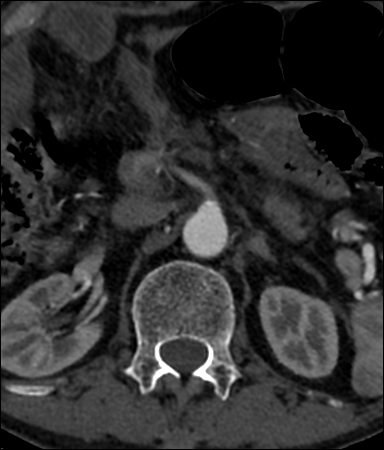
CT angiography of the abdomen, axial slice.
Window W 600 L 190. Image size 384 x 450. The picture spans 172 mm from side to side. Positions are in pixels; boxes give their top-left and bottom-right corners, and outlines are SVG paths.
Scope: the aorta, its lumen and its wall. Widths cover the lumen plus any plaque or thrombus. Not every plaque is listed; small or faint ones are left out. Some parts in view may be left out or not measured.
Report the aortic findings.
[{"segment": "abdominal aorta", "location": "x1=185 y1=210 x2=225 y2=254", "finding": "no aneurysm, dissection or stenosis", "size": "about 19 mm across", "patent lumen": "about 270 HU"}]